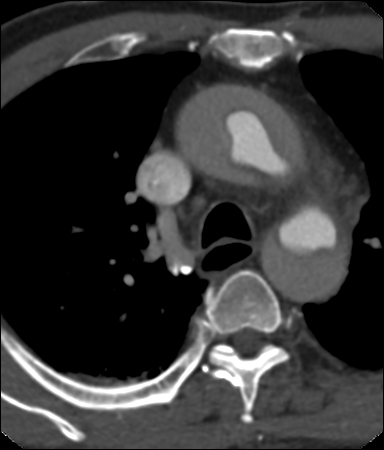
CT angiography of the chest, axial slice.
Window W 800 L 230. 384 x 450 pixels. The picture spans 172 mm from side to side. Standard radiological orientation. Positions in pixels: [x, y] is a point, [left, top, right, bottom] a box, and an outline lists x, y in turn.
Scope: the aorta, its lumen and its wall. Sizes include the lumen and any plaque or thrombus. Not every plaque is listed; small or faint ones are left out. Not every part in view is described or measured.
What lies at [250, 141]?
True lumen of the ascending aorta.
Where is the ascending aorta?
[179, 86, 305, 188].
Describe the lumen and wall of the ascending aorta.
True lumen: outline [237, 104, 259, 110, 259, 120, 265, 118, 272, 129, 275, 149, 294, 160, 284, 176, 225, 159, 228, 143, 222, 126, 227, 124, 221, 117], on the left posterior side. False lumen: [200, 124], around most of the circumference, about 140 HU. Non-calcified wall material: outline [295, 166, 298, 169, 277, 186, 258, 174, 258, 171, 261, 171, 272, 177, 284, 177, 290, 174, 291, 168], on the left posterior side, about 90 HU.
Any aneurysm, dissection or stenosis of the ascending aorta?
Dissected, with a true and a false lumen.
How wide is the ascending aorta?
Short axis about 43 mm (oblique cut).
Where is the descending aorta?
[263, 198, 351, 300].
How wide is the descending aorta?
Short axis about 38 mm (oblique cut).
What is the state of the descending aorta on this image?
Dissected, with a true and a false lumen.
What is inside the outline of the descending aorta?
True lumen: outline [307, 205, 319, 206, 332, 218, 336, 228, 337, 255, 326, 257, 325, 254, 330, 248, 328, 246, 314, 253, 314, 258, 304, 257, 303, 252, 297, 257, 288, 257, 278, 251, 278, 247, 283, 245, 279, 243, 278, 226], on the anterior side, about 370 HU. False lumen: outline [342, 234, 350, 240, 350, 263, 336, 286, 323, 296, 315, 296, 310, 300, 294, 299, 276, 287, 264, 270, 263, 249, 269, 235, 273, 238, 276, 250, 284, 257, 313, 260, 319, 257, 336, 257, 342, 248], along the posterior wall, about 140 HU. Non-calcified wall material: outline [308, 198, 324, 201, 332, 209, 333, 215, 315, 203, 304, 204, 293, 212, 293, 208, 300, 201], on the anterior side.
Stanford type A dissection, since it involves the ascending aorta.